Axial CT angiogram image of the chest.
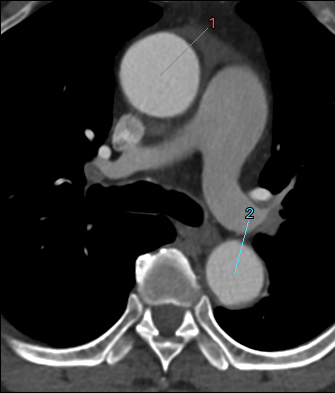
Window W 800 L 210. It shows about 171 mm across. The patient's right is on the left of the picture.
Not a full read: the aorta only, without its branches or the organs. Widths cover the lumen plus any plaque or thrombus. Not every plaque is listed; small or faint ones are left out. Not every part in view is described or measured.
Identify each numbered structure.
1. Patent lumen of the ascending aorta.
2. Patent lumen of the descending aorta.
Mild dilatation of the ascending aorta and descending aorta. Non-calcified plaque or thrombus.